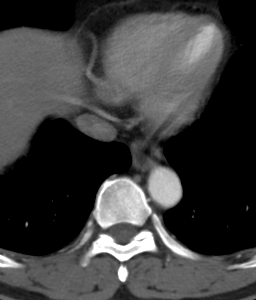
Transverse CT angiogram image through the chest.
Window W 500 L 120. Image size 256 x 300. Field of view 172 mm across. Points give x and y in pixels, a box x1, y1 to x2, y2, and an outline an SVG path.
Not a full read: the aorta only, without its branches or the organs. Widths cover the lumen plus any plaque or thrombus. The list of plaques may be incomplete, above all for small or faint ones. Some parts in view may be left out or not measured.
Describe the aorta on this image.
[{"segment": "descending thoracic aorta", "location": "x1=149 y1=168 x2=180 y2=205", "finding": "normal", "size": "short axis about 21 mm (oblique cut)", "contrast-filled lumen": "near 250 HU"}]